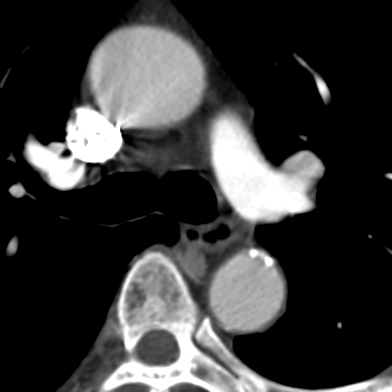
Axial CT angiogram image of the chest.
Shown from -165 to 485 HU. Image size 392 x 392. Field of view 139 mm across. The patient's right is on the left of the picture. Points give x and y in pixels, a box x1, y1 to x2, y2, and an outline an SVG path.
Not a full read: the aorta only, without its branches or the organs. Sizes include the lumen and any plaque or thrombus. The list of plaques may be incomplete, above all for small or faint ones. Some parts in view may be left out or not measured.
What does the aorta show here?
Ascending aorta x1=91 y1=27 x2=201 y2=126: borderline calibre; not dissected or narrowed, about 38 mm across.
Descending aorta x1=212 y1=250 x2=282 y2=328: no aneurysm, dissection or stenosis, 29 x 24 mm. Calcified plaque: (x=268, y=261), on the left anterior side.